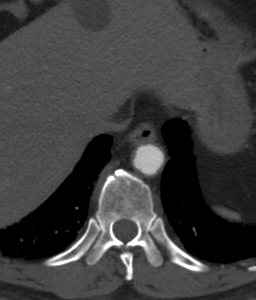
Transverse CT angiography image through the aorta.
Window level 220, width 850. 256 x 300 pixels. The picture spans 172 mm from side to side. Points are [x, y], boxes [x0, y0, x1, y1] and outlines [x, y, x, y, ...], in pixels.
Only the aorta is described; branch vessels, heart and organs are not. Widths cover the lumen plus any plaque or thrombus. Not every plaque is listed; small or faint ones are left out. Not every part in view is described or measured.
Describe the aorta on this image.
Aorta outline [146, 143, 156, 143, 160, 145, 165, 152, 165, 162, 160, 171, 153, 176, 143, 176, 136, 172, 131, 165, 131, 155, 133, 151]: no aneurysm, dissection or stenosis, 25 x 22 mm. Lumen: [149, 159], about 400 HU.